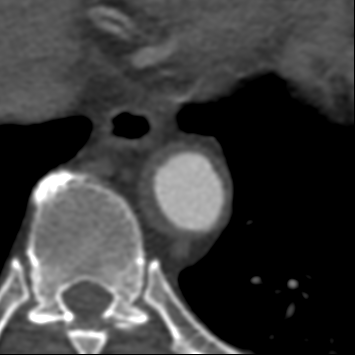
Transverse CT angiogram image through the aorta.
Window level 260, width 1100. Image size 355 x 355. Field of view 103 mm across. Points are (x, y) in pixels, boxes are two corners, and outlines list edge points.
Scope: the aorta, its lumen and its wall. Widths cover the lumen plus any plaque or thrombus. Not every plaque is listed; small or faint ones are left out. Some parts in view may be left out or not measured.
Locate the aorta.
(139, 144)-(228, 237).
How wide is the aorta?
Diameter about 27 mm.
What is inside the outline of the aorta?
Contrast-filled lumen: outline (181, 153) (202, 155) (221, 181) (221, 211) (206, 230) (179, 228) (162, 211) (155, 195) (157, 170), about 460 HU. Non-calcified plaque or thrombus: (150, 204), along the right wall.
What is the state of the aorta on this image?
No aneurysm, dissection or stenosis.